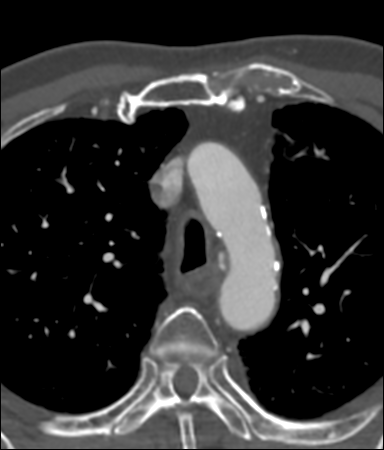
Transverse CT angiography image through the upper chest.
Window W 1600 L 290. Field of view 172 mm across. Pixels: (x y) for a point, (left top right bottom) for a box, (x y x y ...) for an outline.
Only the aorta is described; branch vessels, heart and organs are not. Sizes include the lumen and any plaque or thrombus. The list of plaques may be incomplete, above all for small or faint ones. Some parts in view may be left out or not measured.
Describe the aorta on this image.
Aortic arch: outline (205 143 223 146 242 164 257 188 260 201 267 207 272 224 278 291 273 296 269 315 248 329 234 327 222 314 221 289 231 269 230 253 213 231 188 170 189 156)
- finding: single lumen, without aneurysm or stenosis
- size: cut lengthwise, about 26 mm wide
- calcified plaque: (219 234); (263 213); (276 266)